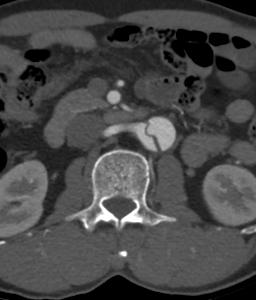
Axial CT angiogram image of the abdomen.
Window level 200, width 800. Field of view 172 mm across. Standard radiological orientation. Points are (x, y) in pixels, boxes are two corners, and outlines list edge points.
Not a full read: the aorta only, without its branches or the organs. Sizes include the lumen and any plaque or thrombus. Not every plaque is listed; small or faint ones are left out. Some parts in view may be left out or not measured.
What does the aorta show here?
Abdominal aorta: (140, 117)-(174, 149)
- finding: dissected, with a true and a false lumen
- size: diameter about 23 mm
- true lumen: outline (143, 128) (144, 134) (152, 138) (153, 148) (149, 148) (140, 139) (140, 133), along the right posterior wall
- false lumen: outline (156, 117) (166, 119) (174, 129) (174, 139) (165, 149) (161, 149) (157, 137) (147, 131) (150, 124) (149, 121), on the left anterior side, near 340 HU